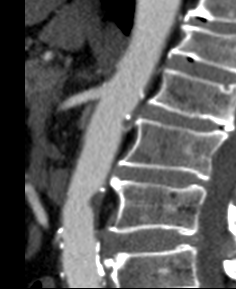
Sagittal CT angiography reformat of the abdominal aorta.
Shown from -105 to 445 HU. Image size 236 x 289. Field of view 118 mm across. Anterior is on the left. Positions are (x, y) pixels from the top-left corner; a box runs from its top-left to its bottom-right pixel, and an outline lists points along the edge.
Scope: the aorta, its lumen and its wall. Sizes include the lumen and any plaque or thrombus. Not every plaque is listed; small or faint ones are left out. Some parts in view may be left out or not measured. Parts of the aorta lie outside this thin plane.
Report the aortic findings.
Aorta from the descending thoracic part to the abdominal part outline (137, 0) (182, 3) (163, 39) (150, 85) (124, 127) (128, 129) (97, 205) (98, 252) (107, 287) (64, 287) (58, 273) (57, 239) (62, 195) (80, 151) (82, 133) (100, 101) (100, 87) (115, 75) (131, 43): no aneurysm, dissection or stenosis, greatest width here about 21 mm. Non-calcified wall material: (60, 220); (64, 198); (95, 200). Calcified plaque: (60, 230); (62, 245); (62, 274); (100, 270); (102, 189); (127, 116).